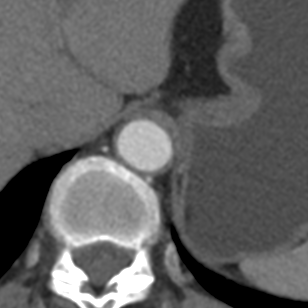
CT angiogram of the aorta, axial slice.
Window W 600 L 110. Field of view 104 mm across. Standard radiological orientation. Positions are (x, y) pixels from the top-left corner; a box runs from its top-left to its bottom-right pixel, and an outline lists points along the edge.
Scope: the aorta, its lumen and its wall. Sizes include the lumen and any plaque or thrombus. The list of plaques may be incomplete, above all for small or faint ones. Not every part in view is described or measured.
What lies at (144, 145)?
Lumen of the aorta.
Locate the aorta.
(118, 121)-(170, 169).
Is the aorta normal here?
Single lumen, without aneurysm or stenosis.
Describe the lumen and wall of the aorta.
Lumen: near 250 HU.
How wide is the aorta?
18 x 16 mm.